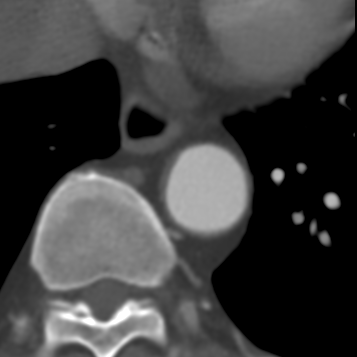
Axial CT angiography image of the chest.
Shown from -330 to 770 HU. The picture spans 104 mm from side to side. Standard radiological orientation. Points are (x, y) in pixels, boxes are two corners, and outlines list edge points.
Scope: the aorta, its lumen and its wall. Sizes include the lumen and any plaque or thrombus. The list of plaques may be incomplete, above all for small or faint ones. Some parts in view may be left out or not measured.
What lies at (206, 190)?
Contrast-filled lumen of the descending aorta.
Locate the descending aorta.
(161, 145)-(245, 231).
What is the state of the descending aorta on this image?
No aneurysm, dissection or stenosis.
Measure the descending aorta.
Measuring 26 by 25 mm.
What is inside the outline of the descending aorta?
Contrast-filled lumen: near 420 HU.